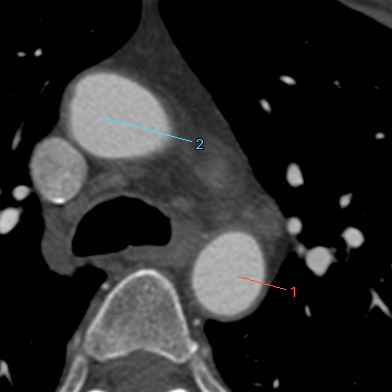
Axial CT angiogram image of the chest.
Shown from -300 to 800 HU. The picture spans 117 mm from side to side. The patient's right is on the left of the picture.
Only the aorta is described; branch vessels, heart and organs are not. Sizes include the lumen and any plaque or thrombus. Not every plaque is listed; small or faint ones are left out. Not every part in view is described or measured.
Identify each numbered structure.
1. Patent lumen of the descending thoracic aorta.
2. Patent lumen of the ascending aorta.
No aneurysm, dissection or stenosis here.